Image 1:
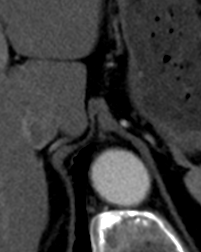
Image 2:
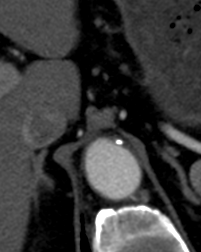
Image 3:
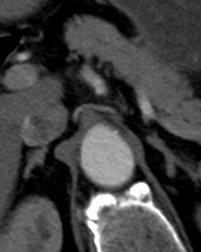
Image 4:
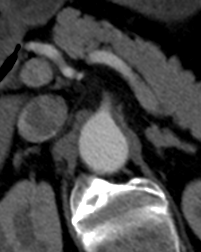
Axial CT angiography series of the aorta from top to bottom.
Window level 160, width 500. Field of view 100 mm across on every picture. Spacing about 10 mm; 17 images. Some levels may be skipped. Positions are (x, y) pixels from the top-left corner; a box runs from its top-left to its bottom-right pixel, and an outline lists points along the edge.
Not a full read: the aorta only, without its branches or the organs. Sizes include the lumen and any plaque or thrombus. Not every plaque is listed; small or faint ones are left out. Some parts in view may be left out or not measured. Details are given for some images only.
Image 2. Aorta (86, 135)-(143, 197): no aneurysm, dissection or stenosis, about 28 mm wide, cut at a slant. Non-calcified plaque or thrombus: (111, 139), on the anterior side; (127, 145), along the left anterior wall. Calcified plaque: (119, 142), along the anterior wall.
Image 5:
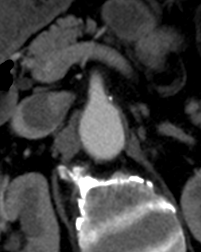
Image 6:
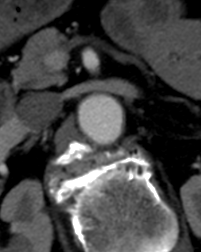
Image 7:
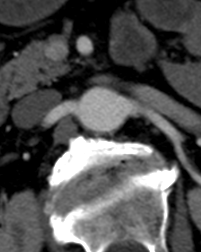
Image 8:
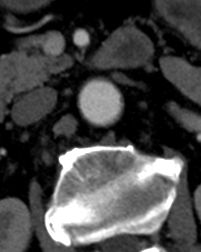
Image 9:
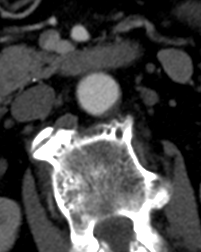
Image 8. Abdominal aorta (81, 82)-(123, 126): single lumen, without aneurysm or stenosis, 24 x 20 mm.
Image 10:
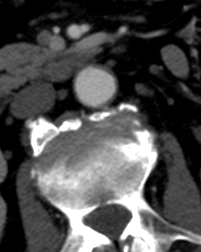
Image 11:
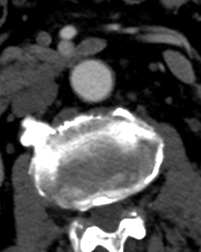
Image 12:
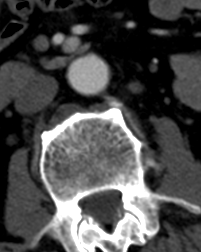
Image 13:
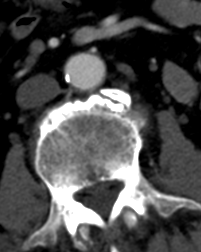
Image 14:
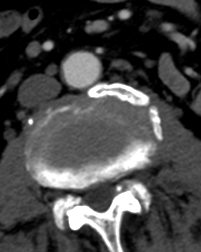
Image 11. Abdominal aorta (73, 61)-(109, 99): not aneurysmal, dissected or narrowed, measuring 20 by 18 mm.
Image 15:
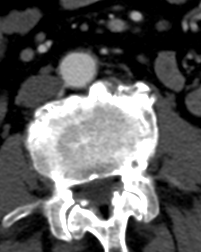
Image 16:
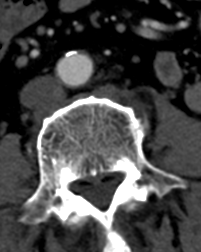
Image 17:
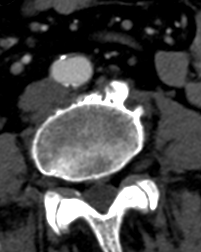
Image 17. Abdominal aorta (53, 53)-(89, 87): single lumen, without aneurysm or stenosis, diameter about 18 mm. Non-calcified plaque or thrombus: (72, 55), on the anterior side. Calcified plaque: (63, 57), along the right anterior wall.
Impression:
Mild dilatation of the aorta, seen on image 3. No dissection or stenosis on these images. Atherosclerosis, with calcified plaque and non-calcified plaque or thrombus.